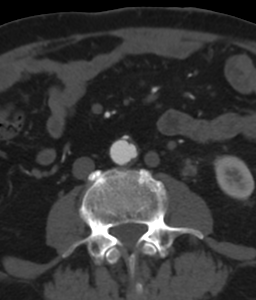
Transverse CT angiography image through the abdomen.
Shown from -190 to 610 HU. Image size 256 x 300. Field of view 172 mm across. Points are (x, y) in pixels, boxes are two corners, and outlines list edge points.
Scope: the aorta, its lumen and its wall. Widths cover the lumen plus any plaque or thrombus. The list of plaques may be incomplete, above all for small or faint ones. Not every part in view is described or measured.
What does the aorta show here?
Abdominal aorta (110, 137)-(138, 163): no aneurysm, dissection or stenosis, measuring 20 by 18 mm. Lumen: outline (119, 140) (124, 140) (128, 144) (132, 144) (136, 151) (136, 155) (124, 163) (116, 162) (111, 157) (110, 153) (112, 145), near 350 HU. Non-calcified plaque or thrombus: (130, 141), on the left anterior side.